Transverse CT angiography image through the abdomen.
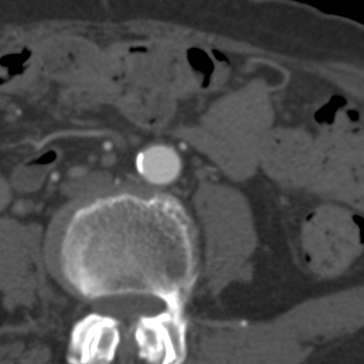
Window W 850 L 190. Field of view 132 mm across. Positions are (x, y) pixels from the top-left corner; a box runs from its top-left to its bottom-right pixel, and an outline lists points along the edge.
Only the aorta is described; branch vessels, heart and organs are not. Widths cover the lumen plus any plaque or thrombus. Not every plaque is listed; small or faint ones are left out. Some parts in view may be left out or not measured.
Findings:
Abdominal aorta outline (155, 145) (172, 149) (179, 158) (179, 170) (168, 183) (149, 181) (136, 166) (141, 149): single lumen, without aneurysm or stenosis, 16 x 14 mm. Wall calcification: (140, 157), on the right side.
Conclusion:
No aneurysm, dissection or stenosis here. Atherosclerosis, with aortic wall calcification.